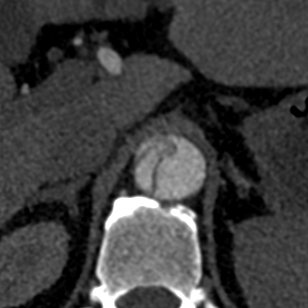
Axial CT angiography image of the aorta.
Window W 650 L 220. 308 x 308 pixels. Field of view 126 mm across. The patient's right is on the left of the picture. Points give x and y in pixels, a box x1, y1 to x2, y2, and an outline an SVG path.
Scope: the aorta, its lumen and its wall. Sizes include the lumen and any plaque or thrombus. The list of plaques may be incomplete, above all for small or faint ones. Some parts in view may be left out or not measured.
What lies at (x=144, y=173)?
True lumen of the aorta.
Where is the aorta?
x1=135 y1=136 x2=205 y2=199.
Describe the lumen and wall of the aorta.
True lumen: (x=144, y=173), on the right side, about 260 HU. False lumen: (x=180, y=174), along the left wall, about 270 HU.
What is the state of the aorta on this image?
Dissected, with a true and a false lumen.
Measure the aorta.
29 x 26 mm.